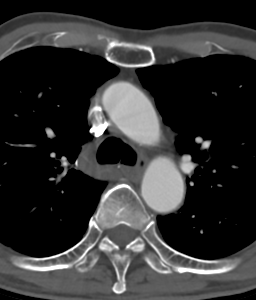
CT angiography of the chest, axial slice.
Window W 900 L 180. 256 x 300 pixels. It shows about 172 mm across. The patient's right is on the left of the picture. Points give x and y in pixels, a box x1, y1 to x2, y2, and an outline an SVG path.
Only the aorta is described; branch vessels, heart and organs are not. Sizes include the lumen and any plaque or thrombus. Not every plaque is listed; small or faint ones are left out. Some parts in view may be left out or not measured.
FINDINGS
Ascending aorta x1=103 y1=83 x2=158 y2=143: not aneurysmal, dissected or narrowed, cut lengthwise, about 26 mm wide. Patent lumen: near 380 HU.
Descending thoracic aorta x1=142 y1=159 x2=182 y2=210: not aneurysmal, dissected or narrowed, about 27 mm wide, cut at a slant.
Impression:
No aneurysm, dissection or stenosis here.